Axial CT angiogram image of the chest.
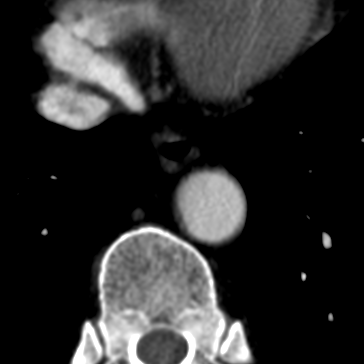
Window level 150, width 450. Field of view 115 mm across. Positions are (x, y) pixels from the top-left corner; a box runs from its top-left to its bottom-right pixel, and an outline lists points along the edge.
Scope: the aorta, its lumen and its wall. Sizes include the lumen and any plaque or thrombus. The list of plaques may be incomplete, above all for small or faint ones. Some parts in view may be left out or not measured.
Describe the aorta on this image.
Descending aorta (181, 173)-(244, 240): normal, about 21 mm across. Lumen: near 240 HU.